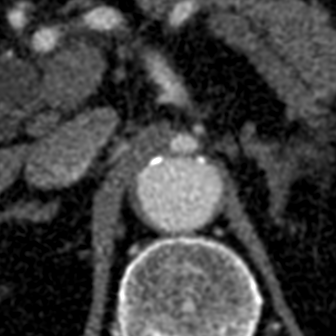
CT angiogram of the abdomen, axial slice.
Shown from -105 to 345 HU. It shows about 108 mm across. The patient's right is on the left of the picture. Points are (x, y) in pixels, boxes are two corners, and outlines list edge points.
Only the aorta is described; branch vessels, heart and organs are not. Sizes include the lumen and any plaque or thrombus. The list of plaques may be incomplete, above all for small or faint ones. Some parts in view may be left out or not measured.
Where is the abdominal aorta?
(131, 145)-(220, 232).
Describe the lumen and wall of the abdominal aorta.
Lumen: outline (179, 157) (211, 166) (220, 179) (220, 196) (202, 224) (190, 230) (165, 230) (144, 211) (138, 180) (150, 177) (164, 158), near 200 HU. Non-calcified wall material: outline (133, 186) (137, 187) (148, 222) (133, 206), on the right side, near 50 HU.
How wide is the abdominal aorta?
About 28 mm across.
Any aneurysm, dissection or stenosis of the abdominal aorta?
Mildly dilated; no dissection or stenosis.